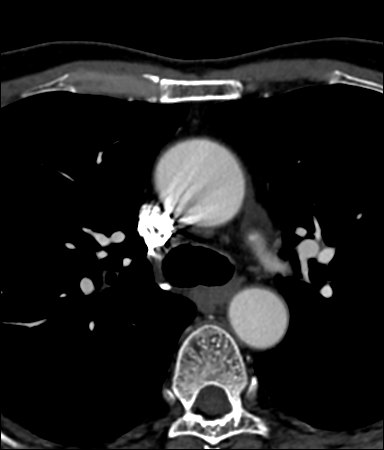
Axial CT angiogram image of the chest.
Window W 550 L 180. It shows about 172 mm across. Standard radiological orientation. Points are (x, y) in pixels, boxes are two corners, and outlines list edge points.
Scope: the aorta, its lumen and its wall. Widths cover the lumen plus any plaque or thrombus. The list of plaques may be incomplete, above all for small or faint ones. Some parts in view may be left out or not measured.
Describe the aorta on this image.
Ascending aorta (158, 140)-(242, 224): slightly wide (borderline), with no dissection or stenosis, about 38 mm across. Lumen: about 290 HU.
Descending aorta (230, 290)-(285, 345): single lumen, without aneurysm or stenosis, measuring 27 by 24 mm.